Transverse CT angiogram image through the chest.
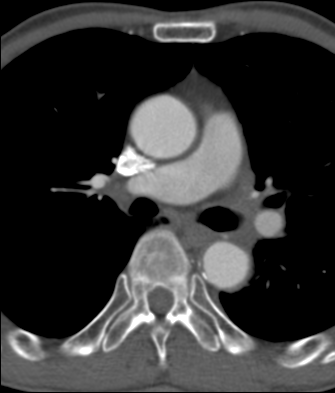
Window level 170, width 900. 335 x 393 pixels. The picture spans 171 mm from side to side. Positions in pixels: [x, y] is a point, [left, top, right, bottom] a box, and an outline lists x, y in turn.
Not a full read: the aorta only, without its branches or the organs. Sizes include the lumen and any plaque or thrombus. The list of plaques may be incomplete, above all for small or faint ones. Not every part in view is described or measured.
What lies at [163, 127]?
Lumen of the ascending aorta.
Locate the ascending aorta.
[131, 96, 195, 158].
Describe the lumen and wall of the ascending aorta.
Lumen: near 350 HU.
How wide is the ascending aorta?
About 32 mm across.
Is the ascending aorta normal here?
Not aneurysmal, dissected or narrowed.
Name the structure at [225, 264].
Lumen of the descending aorta.
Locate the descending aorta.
[203, 242, 247, 287].
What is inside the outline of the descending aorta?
Lumen: about 350 HU. Calcified plaque: [204, 275], on the right posterior side.
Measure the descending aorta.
23 x 23 mm.
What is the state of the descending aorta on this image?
Not aneurysmal, dissected or narrowed.